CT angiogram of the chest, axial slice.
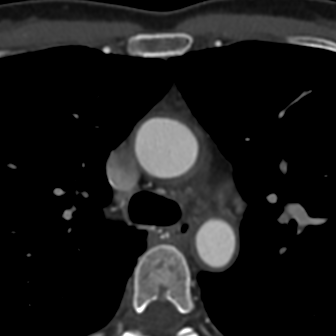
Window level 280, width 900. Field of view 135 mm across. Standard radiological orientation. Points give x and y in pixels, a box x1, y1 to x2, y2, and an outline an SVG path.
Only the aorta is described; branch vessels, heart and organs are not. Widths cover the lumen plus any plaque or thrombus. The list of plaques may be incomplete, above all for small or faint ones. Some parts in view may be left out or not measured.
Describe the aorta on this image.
Ascending aorta x1=135 y1=118 x2=197 y2=177: single lumen, without aneurysm or stenosis, about 25 mm across.
Descending thoracic aorta x1=197 y1=220 x2=234 y2=265: no aneurysm, dissection or stenosis, 19 x 15 mm.